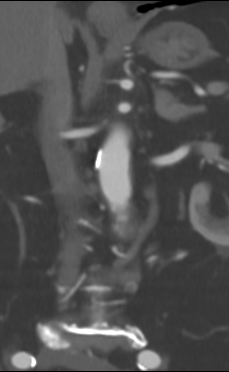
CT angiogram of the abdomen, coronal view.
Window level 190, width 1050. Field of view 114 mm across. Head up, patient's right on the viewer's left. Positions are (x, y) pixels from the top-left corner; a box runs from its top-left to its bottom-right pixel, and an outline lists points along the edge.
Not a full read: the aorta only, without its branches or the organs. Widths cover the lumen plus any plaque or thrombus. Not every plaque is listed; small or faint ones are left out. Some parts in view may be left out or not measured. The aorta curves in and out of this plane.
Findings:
Abdominal aorta outline (115, 128) (121, 128) (127, 135) (130, 194) (126, 205) (134, 208) (136, 218) (133, 223) (136, 224) (137, 231) (135, 237) (117, 235) (118, 222) (112, 217) (113, 210) (101, 187) (100, 172) (96, 171) (98, 151) (104, 147): no aneurysm, dissection or stenosis, cut off-center by this plane. Contrast-filled lumen: outline (116, 128) (121, 128) (127, 135) (130, 194) (123, 209) (113, 209) (110, 205) (102, 190) (98, 171) (105, 165) (105, 154) (102, 148), about 410 HU. Non-calcified plaque or thrombus: outline (126, 206) (134, 209) (136, 218) (133, 223) (137, 231) (135, 237) (118, 235) (116, 229) (118, 222) (112, 217) (116, 210) (123, 210), about 70 HU. Wall calcification: (98, 160).
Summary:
No aneurysm, dissection or stenosis here. Atherosclerosis, with calcified and non-calcified wall material.